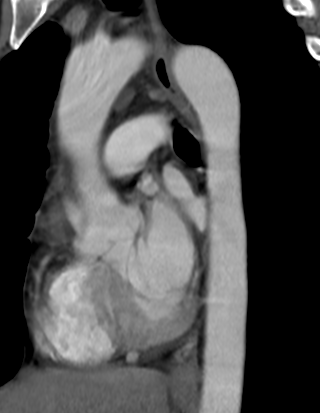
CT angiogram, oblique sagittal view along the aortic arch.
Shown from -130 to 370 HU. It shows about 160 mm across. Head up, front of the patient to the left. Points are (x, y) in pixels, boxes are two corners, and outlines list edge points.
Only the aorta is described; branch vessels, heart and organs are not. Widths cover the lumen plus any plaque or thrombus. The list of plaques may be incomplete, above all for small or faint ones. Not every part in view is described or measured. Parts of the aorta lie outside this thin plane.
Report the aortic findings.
Aorta from the ascending part to the arch outline (96, 38) (110, 43) (135, 40) (143, 50) (139, 64) (111, 100) (95, 141) (97, 171) (126, 211) (139, 213) (129, 219) (132, 222) (85, 222) (69, 182) (80, 176) (80, 163) (64, 142) (59, 106) (72, 53): single lumen, without aneurysm or stenosis, up to about 29 mm wide on this picture.
Descending aorta outline (195, 46) (209, 50) (219, 58) (232, 79) (236, 95) (235, 169) (245, 238) (245, 312) (237, 412) (202, 412) (203, 396) (198, 389) (200, 370) (206, 369) (208, 346) (205, 333) (214, 201) (209, 186) (209, 146) (203, 123) (175, 74) (177, 54) (183, 48): no aneurysm, dissection or stenosis, up to about 23 mm wide on this picture. Non-calcified wall material: (201, 387); (202, 374).